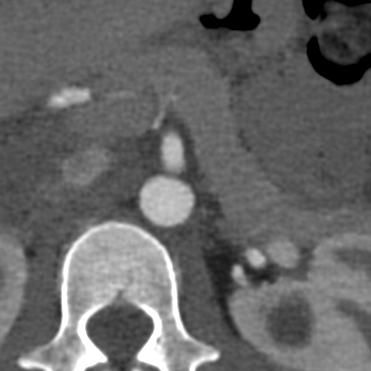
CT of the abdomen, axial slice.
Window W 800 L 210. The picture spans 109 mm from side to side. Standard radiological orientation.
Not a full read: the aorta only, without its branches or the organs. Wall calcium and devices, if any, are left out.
Aortic parts shown: abdominal aorta.
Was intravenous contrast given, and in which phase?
Contrast-enhanced, arterial phase. The aortic blood measures about 400 HU.
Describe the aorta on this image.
Normal aorta.